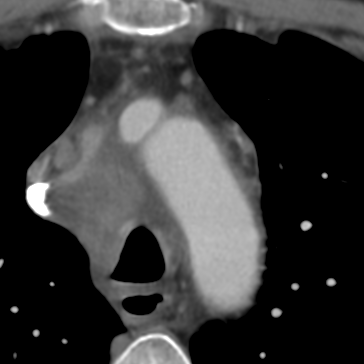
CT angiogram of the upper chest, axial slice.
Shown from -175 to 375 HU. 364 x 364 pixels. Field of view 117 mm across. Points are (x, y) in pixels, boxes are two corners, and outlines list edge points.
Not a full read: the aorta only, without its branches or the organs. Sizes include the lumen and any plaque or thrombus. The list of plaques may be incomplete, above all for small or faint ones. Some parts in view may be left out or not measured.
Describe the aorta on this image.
Aortic arch: outline (127, 118) (171, 126) (178, 133) (186, 133) (218, 150) (249, 210) (257, 235) (251, 284) (234, 303) (219, 303) (202, 290) (192, 263) (189, 239) (164, 189) (148, 167) (145, 143) (127, 140) (122, 135) (122, 123)
- finding: no aneurysm, dissection or stenosis
- size: seen along its length, about 21 mm in width
- contrast-filled lumen: about 210 HU